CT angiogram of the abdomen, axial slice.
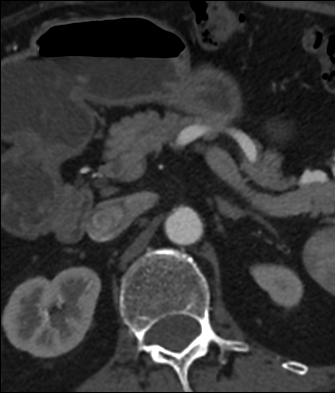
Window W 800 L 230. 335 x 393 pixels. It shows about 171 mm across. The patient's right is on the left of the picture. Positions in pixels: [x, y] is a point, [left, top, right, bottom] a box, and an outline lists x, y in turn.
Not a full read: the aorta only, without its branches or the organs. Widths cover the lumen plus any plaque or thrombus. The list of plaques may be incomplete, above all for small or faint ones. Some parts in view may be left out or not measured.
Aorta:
Abdominal aorta outline [174, 206, 188, 207, 202, 215, 205, 219, 205, 232, 199, 239, 188, 244, 180, 244, 169, 237, 166, 232, 166, 221]: single lumen, without aneurysm or stenosis, about 20 mm across. Lumen: near 340 HU.
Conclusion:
No aneurysm, dissection or stenosis here.